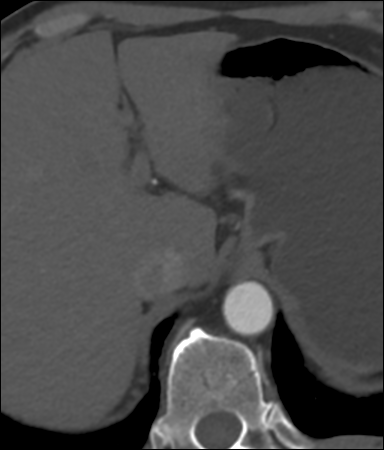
Axial CT angiogram image of the aorta.
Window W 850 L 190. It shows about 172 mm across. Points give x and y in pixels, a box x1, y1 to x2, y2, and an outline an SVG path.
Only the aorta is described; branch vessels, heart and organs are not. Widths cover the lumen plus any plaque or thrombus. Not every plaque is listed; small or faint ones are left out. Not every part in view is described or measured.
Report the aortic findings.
Aorta: outline M244 284L257 285L266 294L270 303L267 322L260 329L251 332L236 329L230 323L227 314L228 296Z
- finding: single lumen, without aneurysm or stenosis
- size: diameter about 21 mm